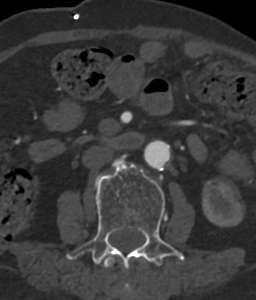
Axial CT angiography image of the abdomen.
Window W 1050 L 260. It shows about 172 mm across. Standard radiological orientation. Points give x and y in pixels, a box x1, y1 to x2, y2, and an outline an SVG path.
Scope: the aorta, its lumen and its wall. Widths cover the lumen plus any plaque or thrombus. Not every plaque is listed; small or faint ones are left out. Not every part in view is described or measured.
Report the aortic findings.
Abdominal aorta outline M155 141L169 143L172 147V160L164 169L152 167L145 159L146 147L151 142Z: not aneurysmal, dissected or narrowed, 20 x 19 mm. Patent lumen: outline M155 141L164 143V147L169 151V158L163 165L153 167L145 159V149L151 142Z. Wall calcification: (x=161, y=169), on the posterior side.